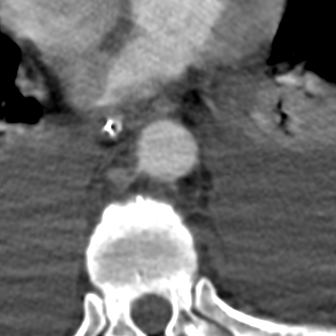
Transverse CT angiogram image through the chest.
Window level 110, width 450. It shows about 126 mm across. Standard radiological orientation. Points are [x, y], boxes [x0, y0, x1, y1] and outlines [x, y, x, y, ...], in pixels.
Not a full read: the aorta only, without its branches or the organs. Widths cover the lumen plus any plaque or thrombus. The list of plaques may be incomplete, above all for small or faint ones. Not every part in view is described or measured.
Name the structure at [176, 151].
Contrast-filled lumen of the descending aorta.
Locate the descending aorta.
[136, 120, 197, 182].
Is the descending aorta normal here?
Single lumen, without aneurysm or stenosis.
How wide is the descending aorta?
Measuring 24 by 23 mm.
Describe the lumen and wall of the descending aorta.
Contrast-filled lumen: near 190 HU.